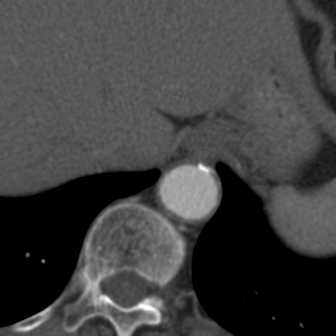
Transverse CT angiogram image through the aorta.
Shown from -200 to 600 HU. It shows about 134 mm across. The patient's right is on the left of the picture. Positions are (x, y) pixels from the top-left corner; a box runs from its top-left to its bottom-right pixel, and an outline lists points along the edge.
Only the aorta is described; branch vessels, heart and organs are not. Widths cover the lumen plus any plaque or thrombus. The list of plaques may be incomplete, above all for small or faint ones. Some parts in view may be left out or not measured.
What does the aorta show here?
Aorta: (161, 166)-(215, 218)
- finding: not aneurysmal, dissected or narrowed
- size: diameter about 22 mm
- patent lumen: near 310 HU
- calcified plaque: (202, 168), along the left anterior wall